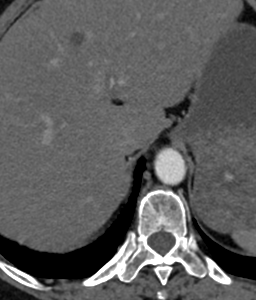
Axial CT angiography image of the aorta.
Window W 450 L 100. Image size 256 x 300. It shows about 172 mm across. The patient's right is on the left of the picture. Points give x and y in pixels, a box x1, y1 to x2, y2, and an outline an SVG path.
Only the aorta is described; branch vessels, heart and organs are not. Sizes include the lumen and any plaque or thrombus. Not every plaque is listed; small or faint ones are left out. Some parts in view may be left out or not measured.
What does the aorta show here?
Aorta x1=155 y1=148 x2=185 y2=184: not aneurysmal, dissected or narrowed, measuring 25 by 20 mm.